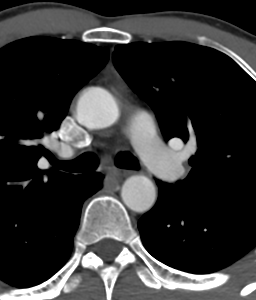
Transverse CT angiogram image through the chest.
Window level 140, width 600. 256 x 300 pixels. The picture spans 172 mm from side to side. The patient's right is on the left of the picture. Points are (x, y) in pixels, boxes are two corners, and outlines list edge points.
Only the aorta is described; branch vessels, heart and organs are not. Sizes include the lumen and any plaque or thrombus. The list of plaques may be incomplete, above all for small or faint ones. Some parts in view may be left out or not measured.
Findings:
Ascending aorta (74, 87)-(118, 128): single lumen, without aneurysm or stenosis, 30 x 28 mm. Lumen: about 310 HU.
Descending aorta (122, 176)-(154, 211): normal, about 23 mm across.
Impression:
No aneurysm, dissection or stenosis here.